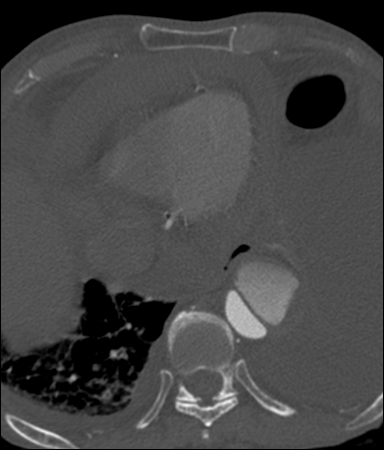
Axial CT angiography image of the chest.
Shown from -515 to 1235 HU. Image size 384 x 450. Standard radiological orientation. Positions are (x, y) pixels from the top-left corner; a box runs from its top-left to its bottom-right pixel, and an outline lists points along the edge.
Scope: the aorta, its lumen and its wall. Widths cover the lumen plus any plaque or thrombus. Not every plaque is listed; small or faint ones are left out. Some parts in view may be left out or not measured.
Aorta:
Descending aorta outline (252, 258) (272, 258) (279, 261) (296, 273) (302, 285) (302, 306) (293, 324) (280, 333) (264, 335) (261, 338) (248, 338) (237, 332) (228, 320) (225, 311) (225, 297) (230, 289) (230, 280) (234, 270) (241, 263): dissection. True lumen: (243, 319), along the right posterior wall, about 720 HU. False lumen: (267, 289), about 350 HU. Non-calcified wall material: outline (252, 258) (262, 258) (263, 261) (245, 263) (237, 272) (237, 280) (231, 288) (230, 280) (234, 270) (241, 263) (244, 264) (245, 261), on the right anterior side; outline (268, 258) (284, 264) (296, 275) (292, 276) (290, 272) (285, 272) (270, 263) (267, 261), on the left anterior side; outline (299, 284) (302, 285) (302, 306) (296, 320) (286, 330) (275, 335) (268, 335) (264, 324) (274, 326) (284, 318) (293, 297) (293, 291), on the left posterior side.
Conclusion:
Dissection of the descending aorta.